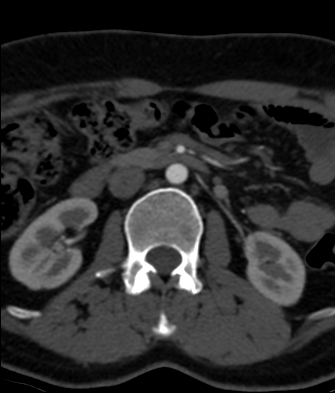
Axial CT angiogram image of the abdomen.
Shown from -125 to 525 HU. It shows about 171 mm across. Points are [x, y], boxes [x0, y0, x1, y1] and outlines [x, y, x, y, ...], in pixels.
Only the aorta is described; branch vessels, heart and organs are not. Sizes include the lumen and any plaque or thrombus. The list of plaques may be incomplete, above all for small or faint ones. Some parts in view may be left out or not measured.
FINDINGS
Abdominal aorta outline [172, 165, 181, 165, 185, 169, 185, 177, 181, 181, 172, 181, 168, 177, 168, 169]: normal, about 9 mm across. Patent lumen: about 320 HU.
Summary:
Normal aorta here.